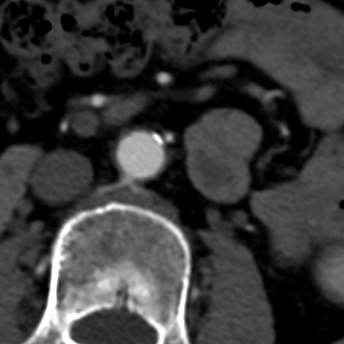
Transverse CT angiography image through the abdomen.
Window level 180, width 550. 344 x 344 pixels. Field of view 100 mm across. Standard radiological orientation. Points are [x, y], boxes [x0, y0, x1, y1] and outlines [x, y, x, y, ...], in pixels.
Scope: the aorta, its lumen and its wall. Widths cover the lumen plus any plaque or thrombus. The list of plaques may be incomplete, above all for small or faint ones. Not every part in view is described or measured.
FINDINGS
Abdominal aorta [120, 134, 163, 175]: not aneurysmal, dissected or narrowed, 14 x 12 mm. Wall calcification: [157, 138], along the left anterior wall.
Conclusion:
No aneurysm, dissection or stenosis here. Atherosclerosis, with calcified plaque.